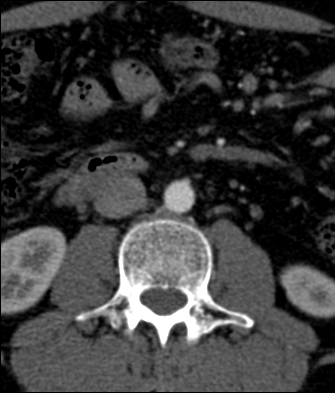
Axial CT angiography image of the abdomen.
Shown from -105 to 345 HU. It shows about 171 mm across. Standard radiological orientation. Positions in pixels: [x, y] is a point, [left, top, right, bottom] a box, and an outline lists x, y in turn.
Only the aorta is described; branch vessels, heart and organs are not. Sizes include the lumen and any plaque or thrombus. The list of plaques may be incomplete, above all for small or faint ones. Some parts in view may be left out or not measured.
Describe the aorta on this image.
Abdominal aorta outline [176, 182, 185, 183, 193, 194, 192, 203, 182, 211, 170, 210, 165, 205, 165, 193]: unremarkable, about 15 mm across.